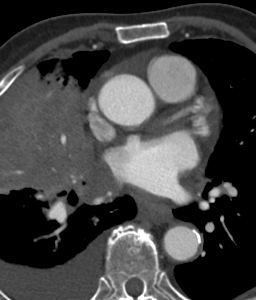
Transverse CT angiography image through the chest.
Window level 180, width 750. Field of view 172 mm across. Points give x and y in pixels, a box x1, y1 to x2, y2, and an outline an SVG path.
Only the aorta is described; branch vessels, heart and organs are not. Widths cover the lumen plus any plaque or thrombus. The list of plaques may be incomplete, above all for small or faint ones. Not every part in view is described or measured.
FINDINGS
Ascending aorta x1=99 y1=77 x2=153 y2=125: not aneurysmal, dissected or narrowed, about 32 mm wide, cut at a slant. Lumen: near 370 HU.
Descending aorta x1=162 y1=222 x2=202 y2=262: not aneurysmal, dissected or narrowed, about 27 mm across. Lumen: outline M176 227H185L191 230L197 239L198 244L195 252L185 259L173 257L165 248L164 239L166 234L169 230Z. Non-calcified plaque or thrombus: outline M178 222H186L194 226L190 229L185 226L169 227Z, along the anterior wall; (x=199, y=248), on the left posterior side. Calcified plaque: (x=198, y=237), along the left wall.
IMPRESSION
No aneurysm, dissection or stenosis here. Atherosclerosis, with calcified plaque and non-calcified plaque or thrombus.